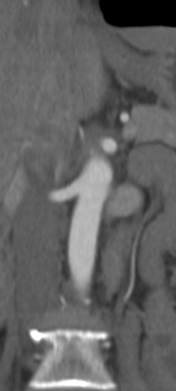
CT angiogram of the abdomen, coronal view.
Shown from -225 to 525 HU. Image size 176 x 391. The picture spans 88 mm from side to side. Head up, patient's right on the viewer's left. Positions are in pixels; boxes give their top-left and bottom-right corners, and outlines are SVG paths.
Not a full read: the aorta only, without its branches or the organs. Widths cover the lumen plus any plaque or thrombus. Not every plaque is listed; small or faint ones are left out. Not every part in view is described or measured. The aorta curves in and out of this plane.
Findings:
Abdominal aorta outline M92 159L103 160L110 170V180L100 207L90 272L84 286H79L69 261V242L73 217L80 195L71 191L70 188L87 170Z: unremarkable, cut off-center by this plane.
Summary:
Normal aorta here.